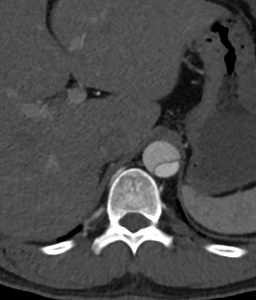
CT angiography of the aorta, axial slice.
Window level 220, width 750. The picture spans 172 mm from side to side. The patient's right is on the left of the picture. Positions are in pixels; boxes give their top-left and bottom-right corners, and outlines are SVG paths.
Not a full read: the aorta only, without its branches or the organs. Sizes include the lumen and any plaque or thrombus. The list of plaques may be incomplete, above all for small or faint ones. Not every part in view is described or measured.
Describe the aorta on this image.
Aorta x1=143 y1=142 x2=178 y2=176: dissection, with two lumens, diameter about 24 mm. True lumen: outline M175 161H177L178 167L172 174L160 176L155 173L154 170L156 165Z, along the left posterior wall. False lumen: outline M154 142H166L171 145L176 150L178 157L157 163L151 171L145 165L143 155L147 147Z, along the right anterior wall, about 250 HU.